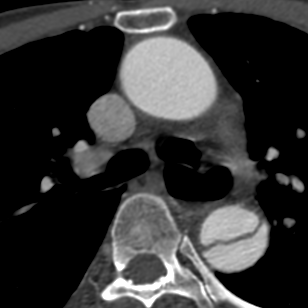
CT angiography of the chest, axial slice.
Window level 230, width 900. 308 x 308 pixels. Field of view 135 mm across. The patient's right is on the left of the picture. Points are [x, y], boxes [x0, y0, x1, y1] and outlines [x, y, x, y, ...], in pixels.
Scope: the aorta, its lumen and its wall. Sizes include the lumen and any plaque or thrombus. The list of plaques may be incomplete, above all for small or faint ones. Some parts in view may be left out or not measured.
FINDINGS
Ascending aorta [120, 36, 216, 119]: slightly wide (borderline), with no dissection or stenosis, short axis about 35 mm (oblique cut).
Descending thoracic aorta [201, 206, 267, 270]: dissection, with two lumens, measuring 30 by 28 mm. True lumen: outline [226, 206, 239, 206, 253, 212, 258, 217, 258, 225, 253, 232, 228, 235, 222, 240, 201, 243, 201, 227, 205, 218, 213, 210], along the anterior wall. False lumen: outline [263, 223, 267, 226, 267, 242, 262, 253, 249, 266, 239, 270, 216, 269, 205, 258, 204, 251, 219, 241, 228, 244, 249, 238], on the posterior side, about 430 HU.
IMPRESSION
Borderline calibre of the ascending aorta. Dissection of the descending thoracic aorta. The ascending aorta is spared here and on the rest of the scan: Stanford type B.